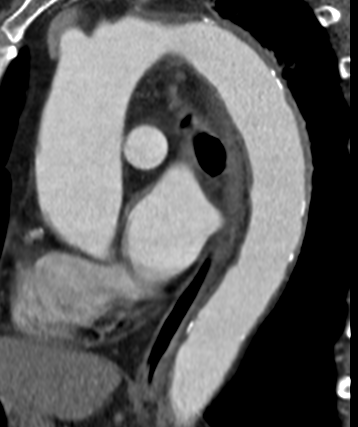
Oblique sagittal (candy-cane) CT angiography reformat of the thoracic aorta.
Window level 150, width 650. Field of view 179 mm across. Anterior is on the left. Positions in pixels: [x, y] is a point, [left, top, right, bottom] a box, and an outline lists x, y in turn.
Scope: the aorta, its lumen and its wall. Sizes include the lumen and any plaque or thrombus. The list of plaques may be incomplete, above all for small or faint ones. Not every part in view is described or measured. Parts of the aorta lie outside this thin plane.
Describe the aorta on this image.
Aorta from the ascending part to the descending thoracic part [36, 16, 307, 425]: mildly dilated in the ascending part, up to about 42 mm wide on this picture. Non-calcified plaque or thrombus: [217, 286]; [250, 177]; outline [252, 46, 256, 46, 257, 50, 262, 52, 267, 62, 272, 65, 271, 68, 268, 69, 264, 61, 251, 48]. Calcified plaque: [273, 73]; [278, 83]; [280, 86]; [291, 256]; [302, 210].